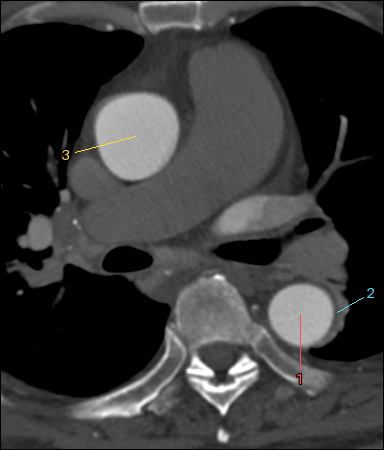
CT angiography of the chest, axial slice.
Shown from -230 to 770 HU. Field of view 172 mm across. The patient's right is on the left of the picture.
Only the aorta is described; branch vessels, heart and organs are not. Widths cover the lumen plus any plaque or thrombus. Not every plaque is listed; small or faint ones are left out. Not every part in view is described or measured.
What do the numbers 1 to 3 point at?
1. Contrast-filled lumen of the descending thoracic aorta.
2. Non-calcified wall material in the descending thoracic aorta.
3. Contrast-filled lumen of the ascending aorta.
Borderline calibre of the ascending aorta. Atherosclerosis, with non-calcified plaque or thrombus.